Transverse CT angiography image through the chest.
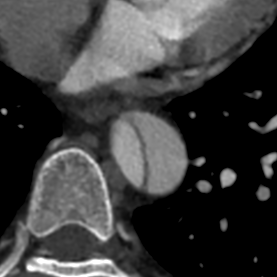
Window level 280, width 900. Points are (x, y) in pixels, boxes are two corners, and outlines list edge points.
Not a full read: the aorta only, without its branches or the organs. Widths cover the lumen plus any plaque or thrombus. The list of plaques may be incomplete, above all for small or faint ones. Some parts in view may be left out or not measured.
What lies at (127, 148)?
True lumen of the descending thoracic aorta.
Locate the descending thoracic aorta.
Outline (132, 111) (158, 117) (177, 134) (184, 145) (187, 164) (180, 180) (166, 192) (149, 192) (130, 183) (112, 153) (114, 122) (123, 113).
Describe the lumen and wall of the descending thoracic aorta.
True lumen: outline (132, 112) (136, 118) (134, 130) (141, 141) (145, 173) (143, 183) (138, 187) (128, 181) (112, 153) (114, 122) (123, 113), on the right side. False lumen: outline (135, 111) (158, 117) (177, 134) (184, 145) (187, 164) (180, 180) (166, 192) (148, 191) (148, 161) (142, 155) (142, 147) (146, 143) (137, 128), on the left side, about 310 HU.
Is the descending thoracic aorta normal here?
Dissection, with two lumens.